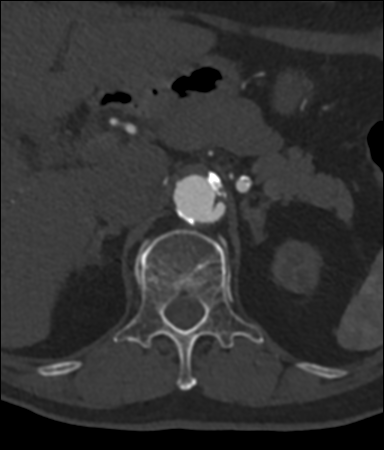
Axial CT angiogram image of the aorta.
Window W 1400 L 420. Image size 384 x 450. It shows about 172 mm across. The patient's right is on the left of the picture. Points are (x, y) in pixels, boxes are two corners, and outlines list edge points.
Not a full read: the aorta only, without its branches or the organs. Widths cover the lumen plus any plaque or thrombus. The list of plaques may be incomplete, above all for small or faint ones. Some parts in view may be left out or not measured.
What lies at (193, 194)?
Patent lumen of the aorta.
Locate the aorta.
(171, 167)-(222, 222).
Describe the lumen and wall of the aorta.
Patent lumen: outline (189, 176) (200, 176) (206, 180) (211, 188) (209, 192) (214, 195) (213, 207) (217, 203) (222, 203) (222, 214) (217, 219) (194, 221) (194, 214) (189, 210) (183, 210) (174, 200) (177, 185), about 590 HU. Calcified plaque: (190, 220), along the right posterior wall; (212, 177), on the left anterior side.
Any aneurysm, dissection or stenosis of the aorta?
Single lumen, without aneurysm or stenosis.
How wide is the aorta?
About 24 mm across.